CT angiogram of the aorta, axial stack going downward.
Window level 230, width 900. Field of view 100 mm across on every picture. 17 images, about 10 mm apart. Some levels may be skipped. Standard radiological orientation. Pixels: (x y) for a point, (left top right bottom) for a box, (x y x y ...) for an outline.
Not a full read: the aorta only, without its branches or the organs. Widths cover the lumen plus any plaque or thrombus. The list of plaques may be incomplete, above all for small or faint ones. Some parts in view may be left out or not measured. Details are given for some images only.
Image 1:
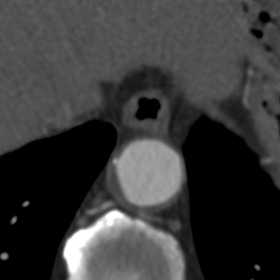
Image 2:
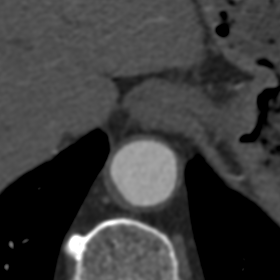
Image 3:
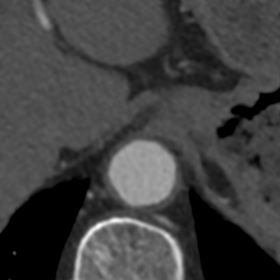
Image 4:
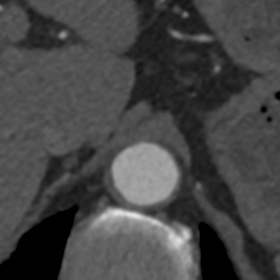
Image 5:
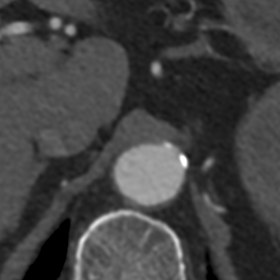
Image 2. Aorta outline (132 135 154 135 166 141 181 162 181 185 176 195 155 211 132 211 121 206 105 184 105 162 109 154): not aneurysmal, dissected or narrowed, measuring 28 by 28 mm. Patent lumen: (145 172). Non-calcified plaque or thrombus: (114 192), along the right posterior wall; (153 208), on the posterior side.
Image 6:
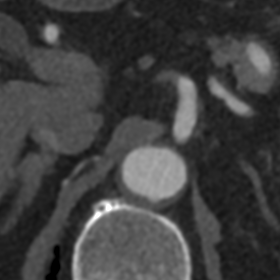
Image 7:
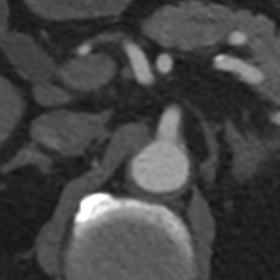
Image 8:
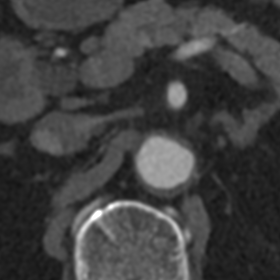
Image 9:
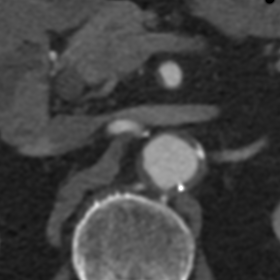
Image 7. Aorta outline (158 137 175 139 183 147 189 164 185 181 171 191 145 189 132 176 133 159): not aneurysmal, dissected or narrowed, measuring 21 by 19 mm.
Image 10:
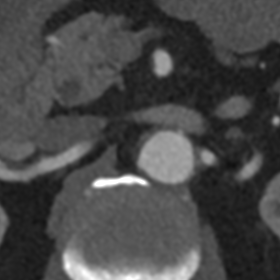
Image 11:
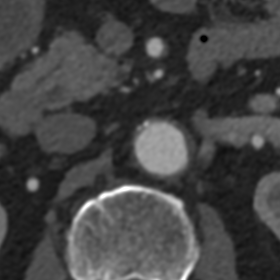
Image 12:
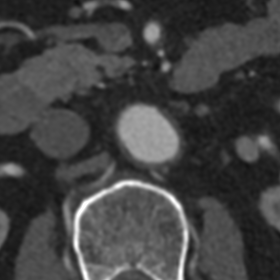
Image 11. Abdominal aorta outline (143 120 185 128 194 141 191 160 171 174 149 172 135 154 135 140): not aneurysmal, dissected or narrowed, measuring 22 by 19 mm. Non-calcified plaque or thrombus: (190 143), on the left side.
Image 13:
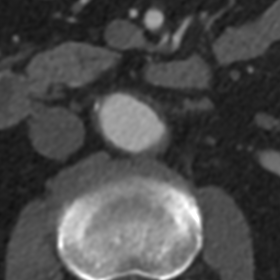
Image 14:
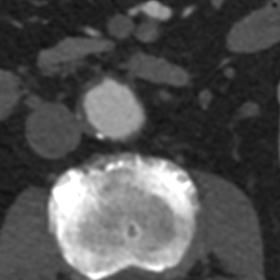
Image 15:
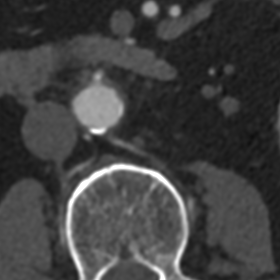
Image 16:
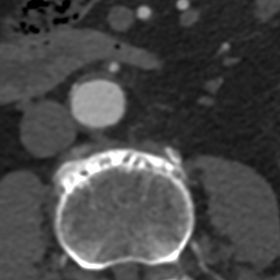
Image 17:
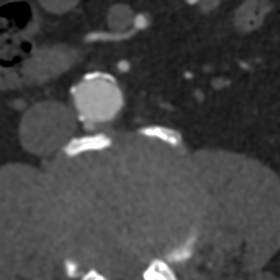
Image 13. Abdominal aorta outline (119 92 145 94 162 109 162 117 170 130 170 141 160 151 128 151 113 144 94 126 96 100): no aneurysm, dissection or stenosis, short axis about 21 mm (oblique cut). Patent lumen: (129 123). Non-calcified plaque or thrombus: (147 100), on the left anterior side; (163 142), on the left posterior side.
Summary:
No aneurysm, dissection or stenosis on these images. Calcified and non-calcified wall material.